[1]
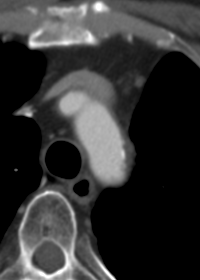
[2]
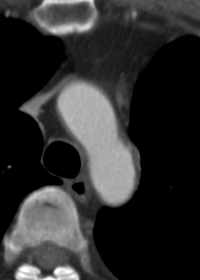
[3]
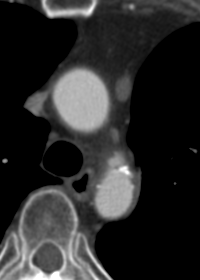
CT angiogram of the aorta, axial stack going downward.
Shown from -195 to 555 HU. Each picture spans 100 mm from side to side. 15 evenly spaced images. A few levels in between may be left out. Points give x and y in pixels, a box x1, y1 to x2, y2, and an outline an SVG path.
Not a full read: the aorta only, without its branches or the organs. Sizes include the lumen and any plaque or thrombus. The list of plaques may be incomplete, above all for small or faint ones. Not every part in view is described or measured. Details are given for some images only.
Image 1. Aortic arch outline M72 91H83L92 99L101 102L117 125L125 149V167L121 181L106 183L93 173L89 165L88 154L77 137L75 118L67 113L69 94Z: no aneurysm, dissection or stenosis, cut lengthwise, about 20 mm wide.
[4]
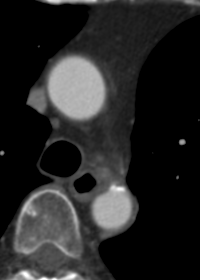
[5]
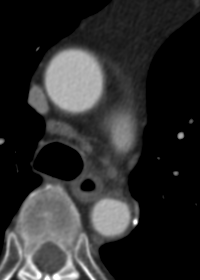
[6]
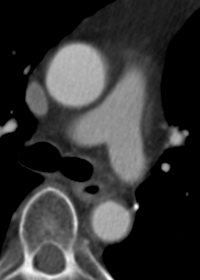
Image 6. Ascending aorta outline M68 44L89 45L99 53L104 65L103 89L95 99L85 105H64L57 101L46 87V73L50 62L56 53Z: no aneurysm, dissection or stenosis, diameter about 31 mm. Descending thoracic aorta outline M106 201H114L129 212L127 230L118 239L99 238L92 228L93 210L101 202Z: not aneurysmal, dissected or narrowed, measuring 20 by 19 mm.
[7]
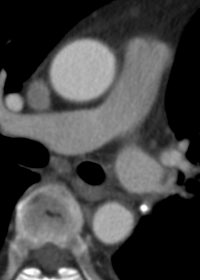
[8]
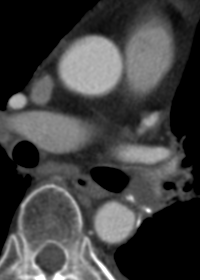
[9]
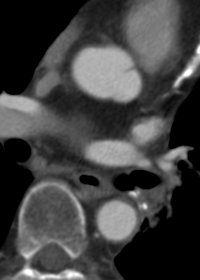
Image 7. Ascending aorta outline M81 39L99 41L115 57L113 81L102 94L87 101H75L63 97L50 81V66L55 56L67 44Z: not aneurysmal, dissected or narrowed, about 32 mm across. Descending thoracic aorta outline M107 202H117L133 215V225L127 235L112 243L103 242L95 235L92 228L93 215Z: single lumen, without aneurysm or stenosis, diameter about 21 mm.
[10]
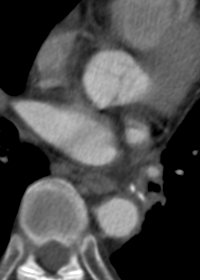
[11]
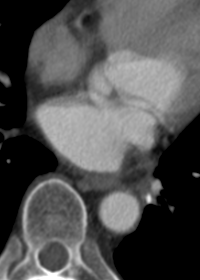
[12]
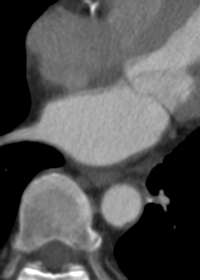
Image 12. Descending thoracic aorta outline M114 185L132 186L141 197V208L137 216L121 226L110 223L101 212V202L105 192Z: single lumen, without aneurysm or stenosis, diameter about 21 mm.
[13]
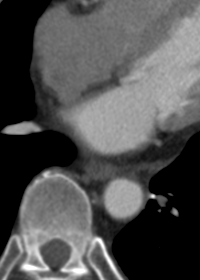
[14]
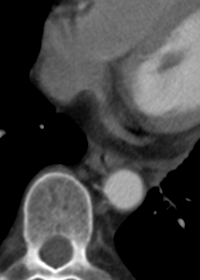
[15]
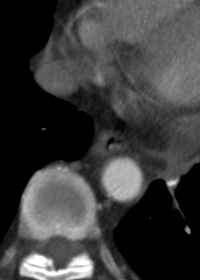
Image 14. Descending thoracic aorta outline M120 169L130 170L141 180L142 196L130 208H118L110 202L104 192L107 178Z: not aneurysmal, dissected or narrowed, measuring 20 by 19 mm.
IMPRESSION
No aneurysm, dissection or stenosis on these images. Atherosclerosis, with aortic wall calcification.